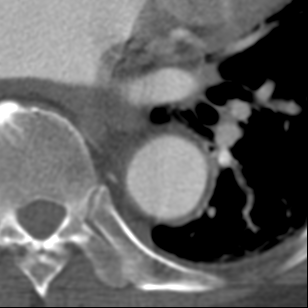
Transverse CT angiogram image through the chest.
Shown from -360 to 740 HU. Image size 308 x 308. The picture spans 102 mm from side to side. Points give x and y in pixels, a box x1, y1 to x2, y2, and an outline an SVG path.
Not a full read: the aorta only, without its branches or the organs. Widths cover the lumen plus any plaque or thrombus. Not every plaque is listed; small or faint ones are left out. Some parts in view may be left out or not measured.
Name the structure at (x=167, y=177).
Contrast-filled lumen of the descending aorta.
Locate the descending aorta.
Outline M164 136L189 142L206 161V180L198 201L189 212L173 218L148 214L128 189V168L134 156L152 140Z.
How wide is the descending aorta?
27 x 26 mm.
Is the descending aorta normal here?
No aneurysm, dissection or stenosis.
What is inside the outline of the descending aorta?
Contrast-filled lumen: near 400 HU.